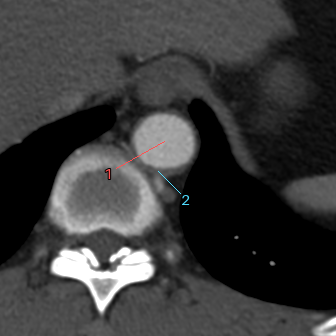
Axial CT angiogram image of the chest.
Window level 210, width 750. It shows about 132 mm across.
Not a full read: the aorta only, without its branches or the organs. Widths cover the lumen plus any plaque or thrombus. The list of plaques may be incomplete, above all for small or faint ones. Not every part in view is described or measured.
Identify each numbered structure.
1. Contrast-filled lumen of the descending aorta.
2. Non-calcified wall material in the descending aorta.
No aneurysm, dissection or stenosis here. Atherosclerosis, with non-calcified plaque or thrombus.